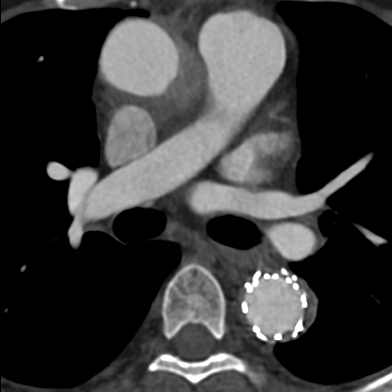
Transverse CT angiography image through the chest.
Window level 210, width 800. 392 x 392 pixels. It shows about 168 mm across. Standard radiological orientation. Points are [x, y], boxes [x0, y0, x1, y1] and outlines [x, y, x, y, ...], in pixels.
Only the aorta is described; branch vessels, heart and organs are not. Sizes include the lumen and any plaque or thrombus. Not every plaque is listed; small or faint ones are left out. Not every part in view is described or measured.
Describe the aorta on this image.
Ascending aorta [100, 20, 177, 94]: single lumen, without aneurysm or stenosis, about 33 mm across.
Descending aorta [245, 275, 313, 337]: single lumen, without aneurysm or stenosis, measuring 30 by 27 mm. Contrast-filled lumen: [273, 305]. Non-calcified wall material: [287, 334], on the posterior side; [308, 315], along the left wall. A stent is in place; its struts show as bright spots around the lumen.